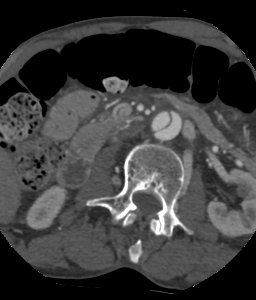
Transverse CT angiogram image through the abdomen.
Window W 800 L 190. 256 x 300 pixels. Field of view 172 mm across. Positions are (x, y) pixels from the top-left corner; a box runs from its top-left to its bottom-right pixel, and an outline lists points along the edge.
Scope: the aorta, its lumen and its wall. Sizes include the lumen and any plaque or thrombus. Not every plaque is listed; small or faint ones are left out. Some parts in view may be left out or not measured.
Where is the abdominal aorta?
(152, 112)-(180, 139).
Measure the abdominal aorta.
Diameter about 19 mm.
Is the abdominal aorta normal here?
Dissection, with two lumens.
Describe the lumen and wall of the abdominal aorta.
True lumen: outline (162, 112) (168, 114) (168, 123) (161, 129) (154, 130) (152, 123) (155, 117), along the right anterior wall, about 330 HU. False lumen: outline (172, 113) (175, 113) (180, 118) (180, 128) (178, 132) (169, 139) (157, 137) (155, 135) (156, 130) (164, 130) (171, 124), along the left posterior wall, near 330 HU.